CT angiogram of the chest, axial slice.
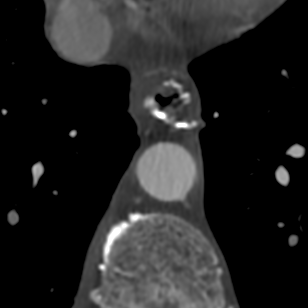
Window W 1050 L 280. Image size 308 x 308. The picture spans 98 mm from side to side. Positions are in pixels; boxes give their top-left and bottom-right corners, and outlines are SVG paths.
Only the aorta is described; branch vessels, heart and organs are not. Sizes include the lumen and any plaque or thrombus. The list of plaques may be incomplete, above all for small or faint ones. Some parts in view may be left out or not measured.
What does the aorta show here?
Descending aorta x1=139 y1=144 x2=193 y2=198: not aneurysmal, dissected or narrowed, about 18 mm across.